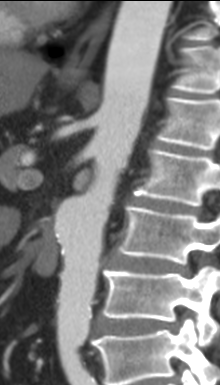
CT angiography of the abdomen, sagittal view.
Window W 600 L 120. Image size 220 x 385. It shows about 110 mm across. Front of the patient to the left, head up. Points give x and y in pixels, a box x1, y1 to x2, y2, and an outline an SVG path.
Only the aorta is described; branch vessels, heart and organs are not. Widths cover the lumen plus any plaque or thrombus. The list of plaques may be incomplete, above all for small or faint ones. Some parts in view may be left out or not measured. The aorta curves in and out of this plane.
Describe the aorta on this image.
Aorta from the diaphragm to the abdominal part outline M124 1L170 3L147 101L125 165L112 187V207L106 210L86 337H59L57 299L65 262L60 244L55 243L56 214L65 200L86 194L97 178L95 121L105 99L108 55Z: not aneurysmal, dissected or narrowed, up to about 24 mm wide on this picture.